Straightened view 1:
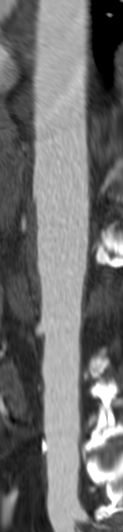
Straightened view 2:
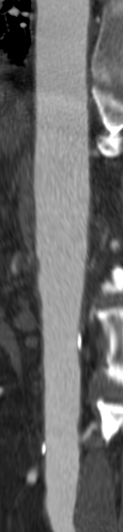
CT angiogram: the aorta straightened along its center line, two perpendicular views.
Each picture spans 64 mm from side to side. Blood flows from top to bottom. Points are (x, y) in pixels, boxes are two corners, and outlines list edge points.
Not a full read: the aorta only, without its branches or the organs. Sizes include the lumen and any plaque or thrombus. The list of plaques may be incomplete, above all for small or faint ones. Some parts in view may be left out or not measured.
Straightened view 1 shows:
Aorta from the descending thoracic part to the abdominal part (33, 0)-(87, 531): no aneurysm, dissection or stenosis, greatest width here about 28 mm. Wall calcification: (44, 446).
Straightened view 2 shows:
Aorta from the descending thoracic part to the abdominal part (34, 0)-(89, 531): not aneurysmal, dissected or narrowed, greatest width here about 28 mm. Wall calcification: (44, 448); (79, 341).
IMPRESSION
No aneurysm, dissection or stenosis here. Atherosclerosis, with calcified plaque.